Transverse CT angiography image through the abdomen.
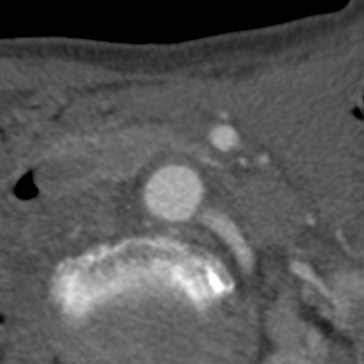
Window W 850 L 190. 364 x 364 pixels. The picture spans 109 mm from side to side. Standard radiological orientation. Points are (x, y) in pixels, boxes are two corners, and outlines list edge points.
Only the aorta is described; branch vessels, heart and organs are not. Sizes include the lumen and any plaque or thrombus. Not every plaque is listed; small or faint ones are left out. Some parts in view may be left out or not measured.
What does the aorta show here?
Abdominal aorta (141, 156)-(210, 224): single lumen, without aneurysm or stenosis, about 21 mm across. Lumen: outline (170, 166) (193, 171) (201, 183) (201, 198) (187, 219) (166, 219) (156, 215) (146, 203) (146, 185) (160, 169). Non-calcified plaque or thrombus: (178, 161), along the left anterior wall, near 100 HU.